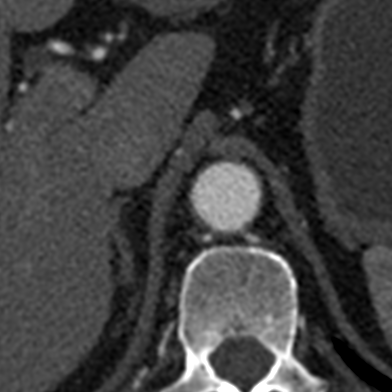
Axial CT angiography image of the aorta.
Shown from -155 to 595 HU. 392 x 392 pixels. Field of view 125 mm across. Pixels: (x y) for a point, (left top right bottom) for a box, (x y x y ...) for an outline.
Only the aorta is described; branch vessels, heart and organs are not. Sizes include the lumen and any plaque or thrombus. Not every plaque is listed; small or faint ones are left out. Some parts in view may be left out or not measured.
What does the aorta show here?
Aorta (196 165 258 229): single lumen, without aneurysm or stenosis, 21 x 20 mm. Patent lumen: near 340 HU.